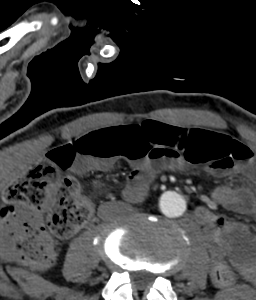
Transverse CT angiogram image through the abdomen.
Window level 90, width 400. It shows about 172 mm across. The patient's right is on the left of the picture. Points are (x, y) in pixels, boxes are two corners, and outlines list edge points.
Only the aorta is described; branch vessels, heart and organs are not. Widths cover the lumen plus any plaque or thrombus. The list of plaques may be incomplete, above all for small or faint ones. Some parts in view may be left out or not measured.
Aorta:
Abdominal aorta (160, 192)-(185, 216): not aneurysmal, dissected or narrowed, 18 x 17 mm.
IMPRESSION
No aneurysm, dissection or stenosis here.